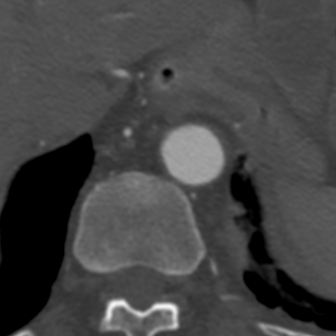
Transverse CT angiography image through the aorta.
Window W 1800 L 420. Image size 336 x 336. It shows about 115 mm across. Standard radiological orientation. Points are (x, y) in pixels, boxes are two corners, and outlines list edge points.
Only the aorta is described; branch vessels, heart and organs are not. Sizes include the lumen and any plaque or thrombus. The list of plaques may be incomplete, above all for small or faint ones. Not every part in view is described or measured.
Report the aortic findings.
Aorta (162, 125)-(224, 184): no aneurysm, dissection or stenosis, measuring 22 by 20 mm.